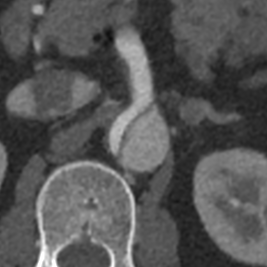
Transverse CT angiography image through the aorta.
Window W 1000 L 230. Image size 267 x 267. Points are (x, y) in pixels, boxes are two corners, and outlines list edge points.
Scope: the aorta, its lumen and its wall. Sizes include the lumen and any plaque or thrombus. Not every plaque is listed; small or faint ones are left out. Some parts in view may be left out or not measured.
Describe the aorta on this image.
Aorta (109, 90)-(168, 170): dissected, with a true and a false lumen. True lumen: outline (124, 111) (141, 132) (124, 148) (123, 144) (128, 142) (128, 132) (123, 131) (115, 155) (109, 148) (109, 128) (116, 116), along the right wall; outline (135, 90) (149, 90) (152, 96) (133, 103) (132, 94), on the anterior side. False lumen: (148, 149), along the left posterior wall, about 270 HU.